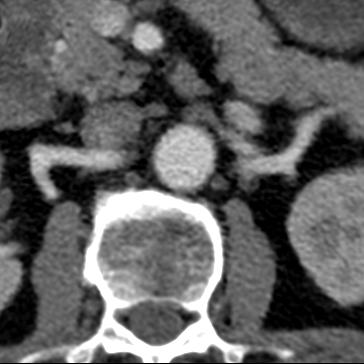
Axial CT angiogram image of the abdomen.
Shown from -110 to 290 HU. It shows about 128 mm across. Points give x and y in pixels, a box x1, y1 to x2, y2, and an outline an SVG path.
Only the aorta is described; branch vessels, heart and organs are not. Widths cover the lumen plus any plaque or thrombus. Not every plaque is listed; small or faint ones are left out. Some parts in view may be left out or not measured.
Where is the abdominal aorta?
Outline M178 127L197 128L212 143V168L194 186H171L156 167L157 147L169 132Z.
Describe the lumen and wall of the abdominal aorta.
Lumen: about 190 HU.
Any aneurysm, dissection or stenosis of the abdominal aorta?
No aneurysm, dissection or stenosis.
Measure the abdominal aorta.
Diameter about 21 mm.